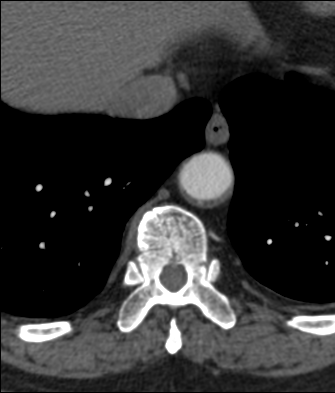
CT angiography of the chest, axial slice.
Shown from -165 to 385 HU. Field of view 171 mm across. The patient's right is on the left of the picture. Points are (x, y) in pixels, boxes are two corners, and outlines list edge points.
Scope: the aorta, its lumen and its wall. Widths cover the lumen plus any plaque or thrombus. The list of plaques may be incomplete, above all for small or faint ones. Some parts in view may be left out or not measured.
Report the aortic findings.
Descending aorta outline (205, 153) (218, 155) (227, 164) (231, 173) (230, 184) (214, 198) (193, 197) (181, 184) (183, 167) (193, 157): single lumen, without aneurysm or stenosis, about 25 mm across.